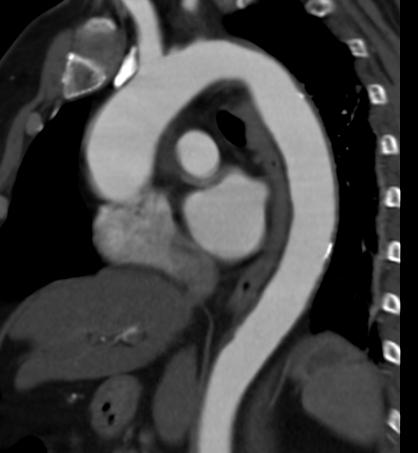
Oblique sagittal (candy-cane) CT angiogram reformat of the thoracic aorta.
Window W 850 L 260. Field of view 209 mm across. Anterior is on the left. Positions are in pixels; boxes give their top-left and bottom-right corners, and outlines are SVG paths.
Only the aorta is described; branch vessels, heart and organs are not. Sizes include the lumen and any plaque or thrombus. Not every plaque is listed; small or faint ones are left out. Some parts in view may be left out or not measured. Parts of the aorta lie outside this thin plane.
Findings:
Aorta from the ascending part to the descending thoracic part x1=87 y1=33 x2=335 y2=452: single lumen, without aneurysm or stenosis, up to about 31 mm wide on this picture. Non-calcified wall material: (x=204, y=37); (x=226, y=341); (x=242, y=43). Wall calcification: (x=300, y=96); (x=328, y=250).
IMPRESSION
No aneurysm, dissection or stenosis here. Atherosclerosis, with calcified plaque and non-calcified plaque or thrombus.